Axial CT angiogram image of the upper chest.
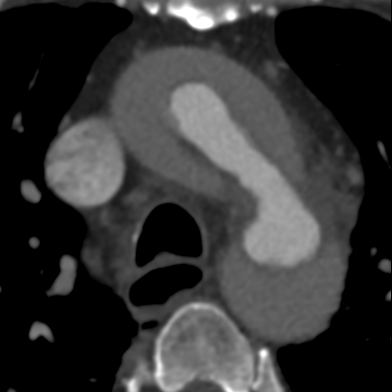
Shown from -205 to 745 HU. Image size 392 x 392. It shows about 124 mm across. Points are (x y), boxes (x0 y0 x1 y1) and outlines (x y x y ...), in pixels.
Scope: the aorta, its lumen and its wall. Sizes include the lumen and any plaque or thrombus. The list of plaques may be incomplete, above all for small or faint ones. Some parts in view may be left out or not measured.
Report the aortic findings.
Aortic arch outline (172 48 212 52 242 67 272 95 304 142 332 219 340 259 334 307 312 331 272 338 241 318 224 292 224 261 237 240 237 203 166 177 134 149 123 147 110 128 125 74 142 57): dissection, with two lumens, seen along its length, about 41 mm in width. True lumen: outline (182 74 213 78 247 136 296 174 291 184 321 227 313 255 329 253 319 274 288 278 266 266 254 272 244 266 250 261 239 250 241 231 258 205 236 177 167 123 163 89 173 79 179 84), about 370 HU. False lumen: (139 111); (281 305). Non-calcified wall material: (185 146); outline (220 171 235 178 255 203 253 217 245 222 242 230 237 229 237 221 246 204 229 181 219 175).